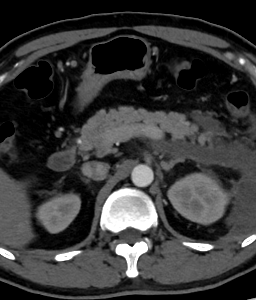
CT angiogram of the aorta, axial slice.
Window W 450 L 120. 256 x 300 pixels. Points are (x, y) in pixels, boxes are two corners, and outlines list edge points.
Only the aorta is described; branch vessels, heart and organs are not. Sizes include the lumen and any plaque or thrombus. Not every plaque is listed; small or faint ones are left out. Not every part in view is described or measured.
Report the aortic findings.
[{"segment": "aorta", "location": "outline (139, 165) (148, 167) (152, 173) (151, 181) (142, 186) (137, 185) (133, 181) (132, 175) (134, 168)", "finding": "single lumen, without aneurysm or stenosis"}]